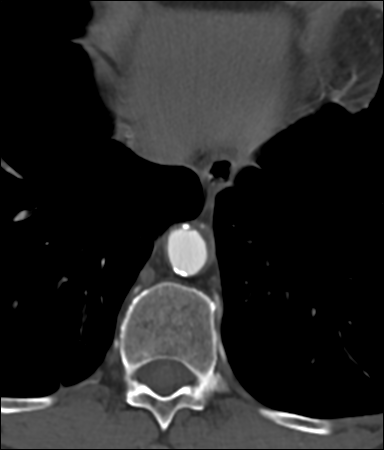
Axial CT angiography image of the aorta.
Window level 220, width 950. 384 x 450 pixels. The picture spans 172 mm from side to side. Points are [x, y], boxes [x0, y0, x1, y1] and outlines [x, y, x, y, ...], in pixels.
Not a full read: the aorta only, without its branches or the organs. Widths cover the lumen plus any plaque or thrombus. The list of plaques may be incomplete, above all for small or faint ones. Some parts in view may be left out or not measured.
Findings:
Aorta [167, 224, 212, 276]: not aneurysmal, dissected or narrowed, measuring 24 by 20 mm. Non-calcified wall material: [206, 237], on the left anterior side. Calcified plaque: [183, 273], on the right posterior side.
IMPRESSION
No aneurysm, dissection or stenosis here. Calcified and non-calcified wall material.